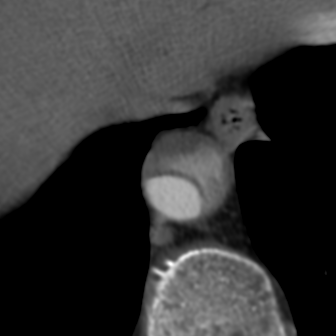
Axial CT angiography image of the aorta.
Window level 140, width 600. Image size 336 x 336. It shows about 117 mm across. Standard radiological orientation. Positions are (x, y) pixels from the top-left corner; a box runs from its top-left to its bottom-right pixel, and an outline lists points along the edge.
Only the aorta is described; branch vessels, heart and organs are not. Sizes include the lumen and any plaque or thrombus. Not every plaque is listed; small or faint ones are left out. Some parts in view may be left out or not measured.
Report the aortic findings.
Aorta: outline (174, 134) (207, 137) (219, 147) (228, 164) (225, 197) (213, 211) (197, 219) (174, 219) (164, 215) (149, 201) (143, 188) (143, 165) (147, 155) (159, 141)
- finding: dissection, with two lumens
- size: measuring 31 by 30 mm
- true lumen: outline (153, 176) (192, 182) (198, 194) (200, 215) (193, 219) (176, 219) (162, 213) (149, 201) (143, 186) (143, 180), along the right posterior wall
- false lumen: (206, 166), on the left side, near 120 HU
- non-calcified wall material: (175, 146), along the right anterior wall